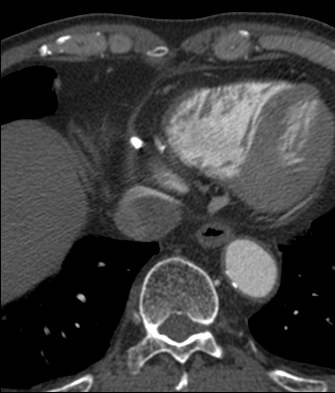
Axial CT angiogram image of the aorta.
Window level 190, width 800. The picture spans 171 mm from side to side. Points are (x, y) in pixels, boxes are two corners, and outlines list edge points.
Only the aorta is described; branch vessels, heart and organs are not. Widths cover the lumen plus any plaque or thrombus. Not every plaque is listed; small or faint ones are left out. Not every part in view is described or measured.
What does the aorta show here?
[{"segment": "aorta", "location": "(221, 236)-(279, 300)", "finding": "no aneurysm, dissection or stenosis", "size": "about 28 mm wide, cut at a slant", "patent lumen": "(252, 268), near 310 HU", "non-calcified plaque or thrombus": "(275, 286), on the left posterior side", "calcified plaque": "(234, 284), on the right posterior side"}]